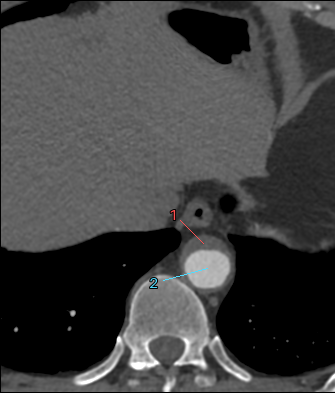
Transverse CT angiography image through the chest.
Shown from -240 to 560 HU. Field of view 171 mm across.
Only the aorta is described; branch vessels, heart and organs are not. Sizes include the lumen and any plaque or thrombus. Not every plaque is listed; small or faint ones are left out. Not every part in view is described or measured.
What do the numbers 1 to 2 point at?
1. Wall thickening in the descending thoracic aorta.
2. Lumen of the descending thoracic aorta.
Non-enhancing wall thickening of the descending thoracic aorta.